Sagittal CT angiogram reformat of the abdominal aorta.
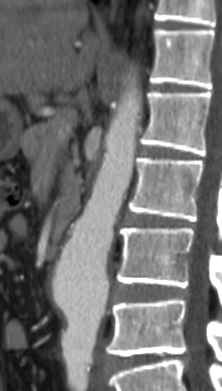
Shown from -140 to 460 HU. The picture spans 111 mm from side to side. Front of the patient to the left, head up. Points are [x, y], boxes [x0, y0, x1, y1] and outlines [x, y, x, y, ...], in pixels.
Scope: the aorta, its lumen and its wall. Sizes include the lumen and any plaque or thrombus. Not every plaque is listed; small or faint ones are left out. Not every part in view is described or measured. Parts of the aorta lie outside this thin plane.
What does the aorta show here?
Abdominal aorta outline [130, 88, 135, 88, 136, 95, 140, 96, 137, 114, 140, 117, 136, 119, 132, 172, 117, 213, 116, 210, 95, 208, 87, 202, 102, 167, 105, 136, 117, 111, 110, 107, 109, 101, 119, 101]: not aneurysmal, dissected or narrowed, only partly in this plane.
Abdominal aorta outline [86, 206, 121, 211, 110, 242, 110, 265, 105, 269, 110, 276, 109, 310, 105, 311, 109, 317, 98, 340, 61, 340, 62, 319, 52, 309, 44, 284, 53, 277, 59, 260, 56, 252, 69, 239, 71, 224]: aneurysm, up to about 29 mm wide on this picture. Non-calcified wall material: outline [49, 282, 52, 298, 66, 319, 64, 321, 67, 324, 66, 329, 62, 331, 60, 330, 62, 319, 52, 309, 50, 303, 51, 299, 46, 286]; [101, 325]; [109, 256].